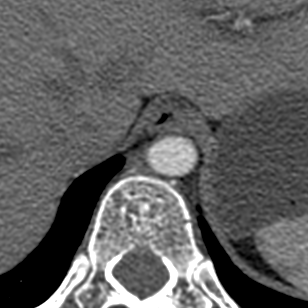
Transverse CT angiography image through the aorta.
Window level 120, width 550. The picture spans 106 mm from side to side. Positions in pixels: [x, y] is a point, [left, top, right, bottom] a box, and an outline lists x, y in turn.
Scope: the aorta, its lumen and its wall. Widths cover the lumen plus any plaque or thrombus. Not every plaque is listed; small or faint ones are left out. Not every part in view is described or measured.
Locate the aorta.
[147, 137, 195, 175].
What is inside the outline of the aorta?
Lumen: about 250 HU.
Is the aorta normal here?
Not aneurysmal, dissected or narrowed.
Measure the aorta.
About 13 mm wide, cut at a slant.